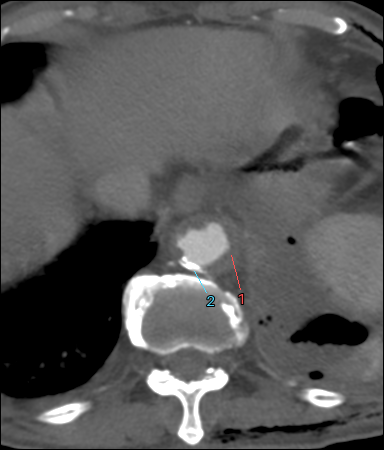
Transverse CT angiography image through the aorta.
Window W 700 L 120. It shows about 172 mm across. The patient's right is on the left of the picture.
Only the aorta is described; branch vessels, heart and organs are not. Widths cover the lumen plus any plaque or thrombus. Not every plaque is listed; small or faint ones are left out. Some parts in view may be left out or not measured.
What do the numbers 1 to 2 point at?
1. Wall thickening in the aorta.
2. Calcified plaque in the aorta.
Non-enhancing wall thickening of the aorta. Calcified plaque.